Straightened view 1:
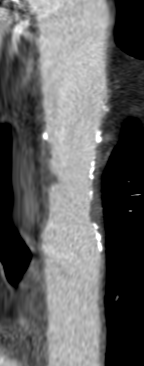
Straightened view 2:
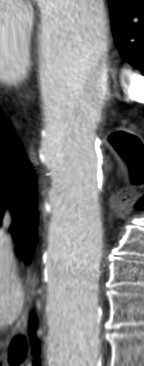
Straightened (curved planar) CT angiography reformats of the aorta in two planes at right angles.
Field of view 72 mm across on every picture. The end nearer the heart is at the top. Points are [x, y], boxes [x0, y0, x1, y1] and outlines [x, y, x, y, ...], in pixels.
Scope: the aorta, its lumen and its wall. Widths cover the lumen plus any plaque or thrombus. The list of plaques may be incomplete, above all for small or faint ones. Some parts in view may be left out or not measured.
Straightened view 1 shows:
Aorta from the ascending part to the descending thoracic part [27, 0, 109, 365]: single lumen, without aneurysm or stenosis, greatest width here about 33 mm. Non-calcified plaque or thrombus: [54, 179]; [95, 211]; [104, 119]. Calcified plaque: [45, 136]; [91, 170]; [98, 139]; [98, 236].
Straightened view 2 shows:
Aorta from the ascending part to the descending thoracic part [36, 0, 107, 365]: no aneurysm, dissection or stenosis, up to about 34 mm wide on this picture. Non-calcified plaque or thrombus: [45, 233]. Calcified plaque: [45, 257]; [47, 207]; [99, 154].
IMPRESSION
No aneurysm, dissection or stenosis here. Atherosclerosis, with calcified plaque and non-calcified plaque or thrombus.